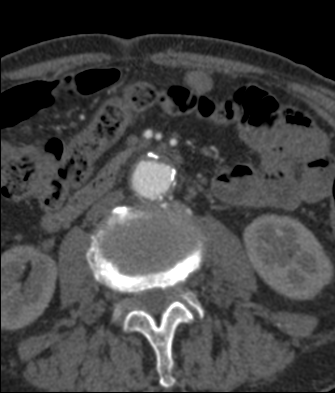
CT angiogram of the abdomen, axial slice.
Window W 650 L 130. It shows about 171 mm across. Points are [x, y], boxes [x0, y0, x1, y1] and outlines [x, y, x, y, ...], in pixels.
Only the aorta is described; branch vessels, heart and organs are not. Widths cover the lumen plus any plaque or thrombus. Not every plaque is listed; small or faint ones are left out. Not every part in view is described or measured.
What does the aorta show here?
Abdominal aorta: [130, 153, 175, 201]
- finding: no aneurysm, dissection or stenosis
- size: diameter about 25 mm
- lumen: [151, 175], near 280 HU
- non-calcified wall material: [164, 160], on the left anterior side, near 60 HU
- wall calcification: [150, 154], along the anterior wall; [173, 172], on the left side